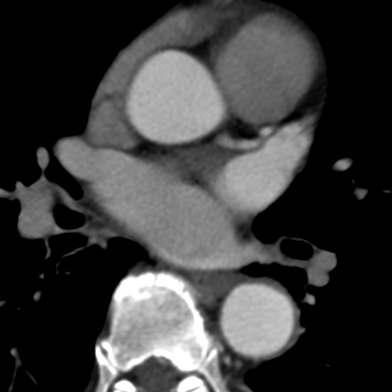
Transverse CT angiogram image through the chest.
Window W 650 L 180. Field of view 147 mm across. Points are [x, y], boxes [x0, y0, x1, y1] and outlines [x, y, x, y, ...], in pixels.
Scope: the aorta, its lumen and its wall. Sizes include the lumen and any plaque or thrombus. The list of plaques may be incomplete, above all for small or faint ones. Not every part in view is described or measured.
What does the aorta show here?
Proximal ascending aorta: [128, 51, 222, 141]
- finding: not aneurysmal, dissected or narrowed
- size: about 34 mm across
- patent lumen: near 290 HU
Descending aorta: [221, 283, 293, 357]
- finding: no aneurysm, dissection or stenosis
- size: diameter about 28 mm